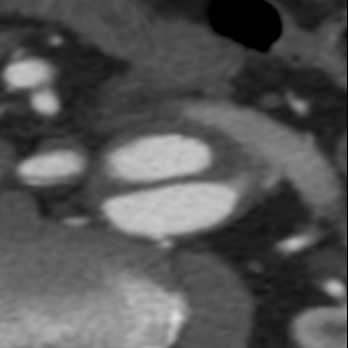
Transverse CT angiography image through the abdomen.
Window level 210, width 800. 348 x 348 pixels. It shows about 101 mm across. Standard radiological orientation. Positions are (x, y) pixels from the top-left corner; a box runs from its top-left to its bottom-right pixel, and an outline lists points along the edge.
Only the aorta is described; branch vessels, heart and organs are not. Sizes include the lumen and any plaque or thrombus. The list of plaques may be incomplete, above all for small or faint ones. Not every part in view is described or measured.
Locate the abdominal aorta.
Outline (160, 118) (183, 118) (241, 141) (260, 165) (262, 195) (255, 211) (231, 230) (199, 232) (167, 253) (140, 253) (108, 237) (93, 223) (86, 206) (86, 181) (93, 164) (111, 146).
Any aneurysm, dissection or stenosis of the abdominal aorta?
Dissection, with two lumens.
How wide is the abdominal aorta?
About 37 mm wide, cut at a slant.
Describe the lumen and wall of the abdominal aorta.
True lumen: outline (188, 182) (232, 185) (237, 190) (232, 209) (207, 227) (155, 239) (121, 230) (103, 207) (117, 196), on the posterior side, about 410 HU. False lumen: (159, 157), on the right anterior side, near 410 HU. Non-calcified wall material: (233, 163), nearly circumferential, near 50 HU.